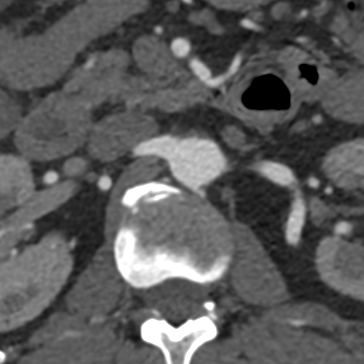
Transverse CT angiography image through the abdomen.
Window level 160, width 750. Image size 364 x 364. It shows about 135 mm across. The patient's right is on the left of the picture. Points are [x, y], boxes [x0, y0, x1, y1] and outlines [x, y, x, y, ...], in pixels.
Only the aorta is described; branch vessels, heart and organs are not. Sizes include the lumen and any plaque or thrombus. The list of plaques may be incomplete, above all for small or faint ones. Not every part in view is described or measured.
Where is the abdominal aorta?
[164, 129, 225, 188].
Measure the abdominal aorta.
Measuring 24 by 20 mm.
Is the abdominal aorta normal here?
Not aneurysmal, dissected or narrowed.
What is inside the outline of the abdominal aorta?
Contrast-filled lumen: about 340 HU. Non-calcified plaque or thrombus: [193, 133], on the anterior side, near 50 HU.